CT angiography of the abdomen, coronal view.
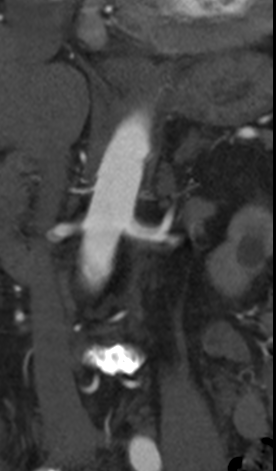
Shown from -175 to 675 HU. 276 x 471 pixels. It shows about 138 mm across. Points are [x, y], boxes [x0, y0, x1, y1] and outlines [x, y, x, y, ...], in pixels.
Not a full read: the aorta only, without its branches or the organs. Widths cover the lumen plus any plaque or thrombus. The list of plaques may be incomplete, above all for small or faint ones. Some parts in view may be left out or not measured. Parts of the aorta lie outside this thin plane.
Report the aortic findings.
Abdominal aorta outline [131, 120, 140, 121, 147, 144, 147, 151, 140, 161, 131, 228, 128, 234, 113, 243, 105, 272, 88, 272, 94, 268, 85, 267, 89, 261, 82, 242, 81, 221, 90, 212, 105, 155, 119, 129]: not aneurysmal, dissected or narrowed, greatest width here about 21 mm.